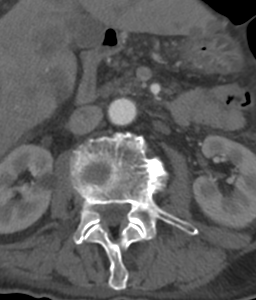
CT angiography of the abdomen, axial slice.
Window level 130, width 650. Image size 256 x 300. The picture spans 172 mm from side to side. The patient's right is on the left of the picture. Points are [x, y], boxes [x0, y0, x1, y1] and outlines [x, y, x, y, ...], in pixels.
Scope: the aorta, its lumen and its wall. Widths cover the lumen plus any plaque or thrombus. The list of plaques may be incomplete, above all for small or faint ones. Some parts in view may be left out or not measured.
Findings:
Abdominal aorta [109, 100, 134, 123]: single lumen, without aneurysm or stenosis, measuring 18 by 16 mm.
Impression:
No aneurysm, dissection or stenosis here.